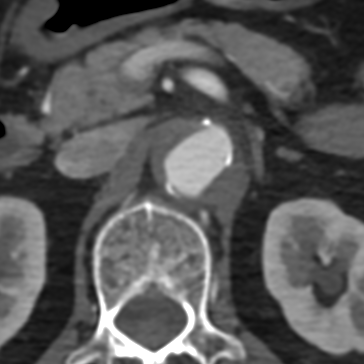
CT angiography of the aorta, axial slice.
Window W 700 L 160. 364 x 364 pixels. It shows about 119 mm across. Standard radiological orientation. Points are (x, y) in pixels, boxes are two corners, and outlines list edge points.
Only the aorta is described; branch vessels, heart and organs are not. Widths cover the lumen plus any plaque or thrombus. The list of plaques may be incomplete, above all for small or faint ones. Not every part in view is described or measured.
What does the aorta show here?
[{"segment": "aorta", "location": "(152, 117)-(243, 200)", "finding": "non-enhancing thickening of the wall", "size": "diameter about 29 mm", "lumen": "outline (209, 125) (221, 127) (231, 144) (230, 151) (219, 152) (221, 170) (197, 194) (170, 187) (164, 166) (168, 154), 45% of the cross-section", "wall thickening": "(174, 132), on the right anterior side; (223, 185), on the left posterior side", "calcified plaque": "(206, 122), on the anterior side; (228, 160), on the left side"}]